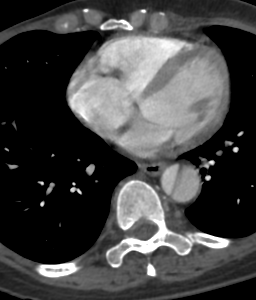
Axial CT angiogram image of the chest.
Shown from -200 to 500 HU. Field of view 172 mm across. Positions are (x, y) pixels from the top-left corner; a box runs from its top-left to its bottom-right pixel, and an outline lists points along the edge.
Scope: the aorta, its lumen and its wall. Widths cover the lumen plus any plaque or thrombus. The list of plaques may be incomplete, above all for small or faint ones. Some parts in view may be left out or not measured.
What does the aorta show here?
Descending thoracic aorta (162, 166)-(198, 201): dissection, measuring 26 by 23 mm. True lumen: (169, 178), on the right side, near 290 HU. False lumen: outline (186, 169) (192, 169) (196, 172) (198, 185) (195, 193) (189, 199) (179, 201) (172, 195) (176, 187) (176, 182) (181, 178) (183, 171), on the left posterior side, about 220 HU.